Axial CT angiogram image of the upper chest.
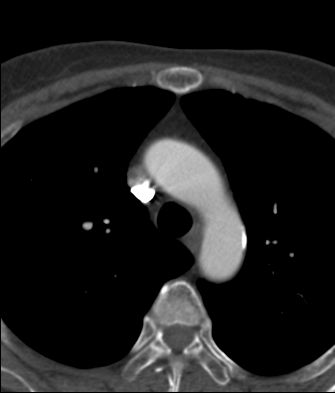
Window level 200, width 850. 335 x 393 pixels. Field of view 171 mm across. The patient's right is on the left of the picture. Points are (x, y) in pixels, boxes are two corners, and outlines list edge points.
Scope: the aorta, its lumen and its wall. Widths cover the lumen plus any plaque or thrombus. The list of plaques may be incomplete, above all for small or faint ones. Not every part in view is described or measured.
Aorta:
Aortic arch outline (164, 139) (190, 145) (210, 161) (218, 173) (227, 201) (243, 224) (244, 252) (235, 270) (227, 277) (212, 278) (200, 264) (206, 225) (202, 213) (191, 203) (167, 192) (145, 167) (145, 154) (148, 149): not aneurysmal, dissected or narrowed, cut lengthwise, about 26 mm wide. Lumen: about 370 HU. Wall calcification: (244, 240).
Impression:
No aneurysm, dissection or stenosis here. Atherosclerosis, with calcified plaque.